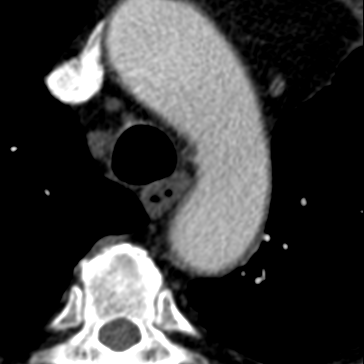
Transverse CT angiogram image through the upper chest.
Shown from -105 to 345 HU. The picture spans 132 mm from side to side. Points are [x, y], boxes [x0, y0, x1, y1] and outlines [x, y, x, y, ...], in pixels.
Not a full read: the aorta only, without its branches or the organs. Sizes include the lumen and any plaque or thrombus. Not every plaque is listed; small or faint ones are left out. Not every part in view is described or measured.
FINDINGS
Aortic arch outline [127, 0, 167, 0, 188, 4, 228, 45, 254, 95, 267, 151, 263, 214, 243, 253, 218, 270, 200, 270, 192, 266, 173, 247, 175, 218, 198, 186, 198, 144, 141, 100, 124, 83, 111, 63, 107, 32, 112, 14]: wider than usual, partly outside the picture. Patent lumen: near 200 HU.
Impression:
Mild dilatation of the aortic arch.